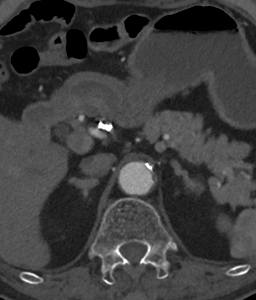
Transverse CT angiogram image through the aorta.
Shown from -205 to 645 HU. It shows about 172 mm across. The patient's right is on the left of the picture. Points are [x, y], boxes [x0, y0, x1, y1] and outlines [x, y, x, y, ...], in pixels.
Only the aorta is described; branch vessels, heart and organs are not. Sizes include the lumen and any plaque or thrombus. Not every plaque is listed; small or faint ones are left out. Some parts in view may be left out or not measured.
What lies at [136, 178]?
Lumen of the aorta.
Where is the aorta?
[120, 161, 151, 192].
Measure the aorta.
About 22 mm across.
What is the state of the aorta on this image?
No aneurysm, dissection or stenosis.
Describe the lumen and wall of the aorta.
Lumen: about 310 HU. Wall calcification: [148, 166], on the left anterior side.